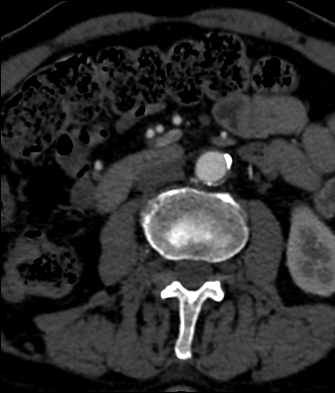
CT angiography of the abdomen, axial slice.
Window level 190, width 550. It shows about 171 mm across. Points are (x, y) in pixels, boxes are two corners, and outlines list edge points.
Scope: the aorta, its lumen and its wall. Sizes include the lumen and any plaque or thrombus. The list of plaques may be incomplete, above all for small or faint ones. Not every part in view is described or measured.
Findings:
Abdominal aorta (197, 152)-(231, 184): no aneurysm, dissection or stenosis, measuring 20 by 16 mm. Contrast-filled lumen: outline (207, 152) (222, 153) (226, 163) (224, 173) (215, 181) (202, 181) (197, 175) (198, 160), about 270 HU. Wall calcification: (228, 158), on the left anterior side.
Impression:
No aneurysm, dissection or stenosis here. Atherosclerosis, with calcified plaque.